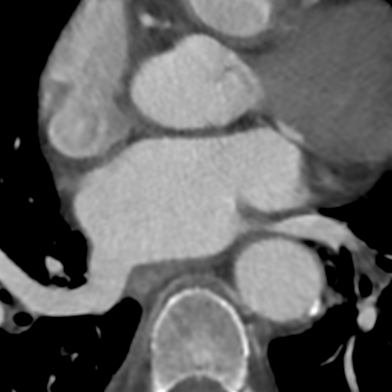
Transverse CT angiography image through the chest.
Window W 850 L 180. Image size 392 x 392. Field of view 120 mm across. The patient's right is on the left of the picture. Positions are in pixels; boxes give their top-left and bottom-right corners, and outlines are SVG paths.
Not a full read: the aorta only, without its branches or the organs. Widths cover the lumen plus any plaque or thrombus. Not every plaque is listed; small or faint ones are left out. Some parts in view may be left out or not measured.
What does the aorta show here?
Proximal ascending aorta outline M186 35L212 37L230 48L255 73L257 97L241 117L226 124H205L202 128H172L149 120L137 110L131 97V81L139 66L148 57L171 50Z: not aneurysmal, dissected or narrowed, about 28 mm wide, cut at a slant.
Descending aorta outline M271 237L291 239L312 255V269L320 279V310L315 315L273 321L249 312L242 305L236 288V259L250 243Z: single lumen, without aneurysm or stenosis, measuring 29 by 25 mm. Lumen: about 340 HU.